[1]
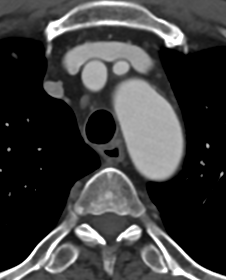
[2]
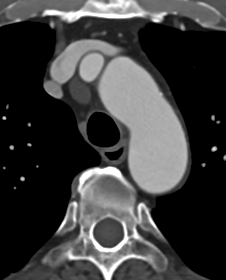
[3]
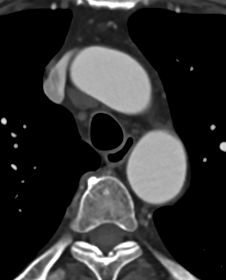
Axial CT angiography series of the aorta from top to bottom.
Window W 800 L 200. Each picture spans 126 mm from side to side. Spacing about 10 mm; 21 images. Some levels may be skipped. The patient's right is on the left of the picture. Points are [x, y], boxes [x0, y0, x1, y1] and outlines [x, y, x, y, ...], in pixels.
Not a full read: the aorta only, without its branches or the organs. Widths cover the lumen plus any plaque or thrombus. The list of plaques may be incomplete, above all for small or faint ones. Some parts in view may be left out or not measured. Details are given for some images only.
Image 3. Ascending aorta [71, 47, 149, 112]: no aneurysm, dissection or stenosis, short axis about 30 mm (oblique cut). Descending thoracic aorta [128, 132, 185, 202]: wider than usual, short axis about 32 mm (oblique cut).
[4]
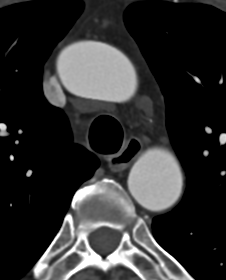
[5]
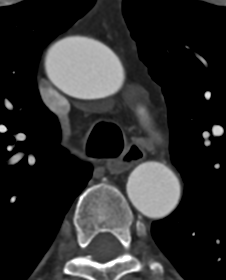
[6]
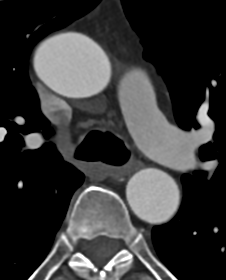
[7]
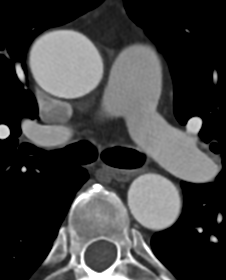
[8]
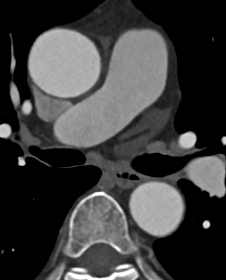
Image 4. Ascending aorta [58, 41, 135, 100]: single lumen, without aneurysm or stenosis, about 32 mm wide, cut at a slant. Descending thoracic aorta [129, 150, 181, 209]: mildly dilated, 33 x 29 mm.
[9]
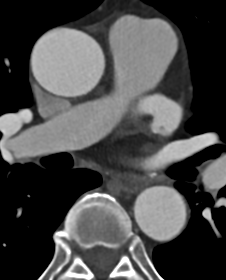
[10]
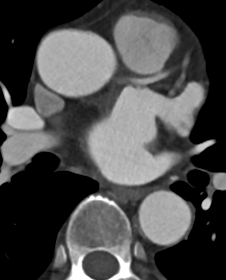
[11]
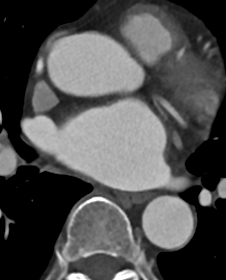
Image 10. Proximal ascending aorta [38, 31, 114, 94]: borderline in width, below aneurysm size; no dissection or stenosis, short axis about 35 mm (oblique cut). Descending thoracic aorta [140, 192, 190, 243]: single lumen, without aneurysm or stenosis, about 28 mm across.
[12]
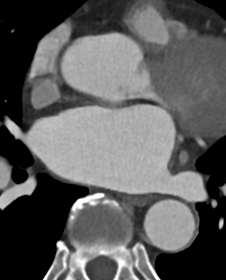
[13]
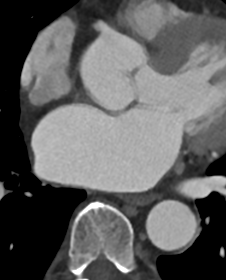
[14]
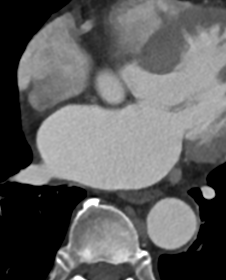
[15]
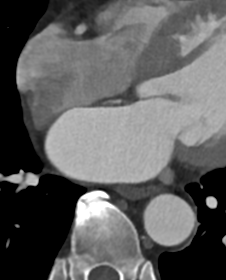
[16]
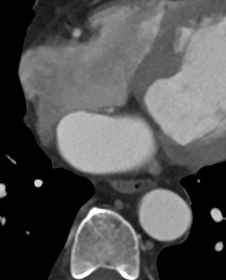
Image 15. Descending thoracic aorta [145, 195, 193, 244]: no aneurysm, dissection or stenosis, about 27 mm across.
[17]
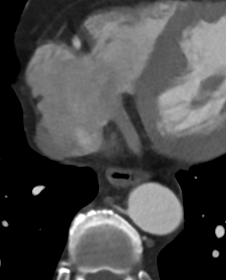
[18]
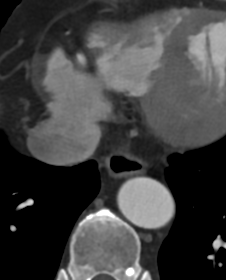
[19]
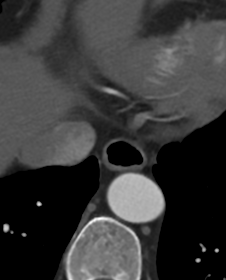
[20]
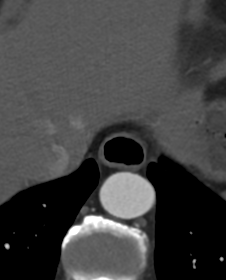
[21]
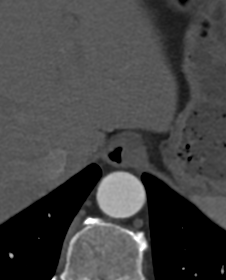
Image 18. Descending thoracic aorta [118, 179, 172, 227]: not aneurysmal, dissected or narrowed, short axis about 26 mm (oblique cut).
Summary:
Mild dilatation of the descending thoracic aorta, seen from images 3 to 4. Borderline calibre of the ascending aorta, seen from images 6 to 10. No dissection or stenosis on these images.